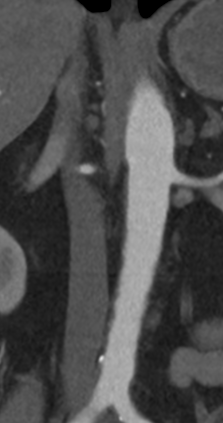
Coronal CT angiography reformat of the abdominal aorta.
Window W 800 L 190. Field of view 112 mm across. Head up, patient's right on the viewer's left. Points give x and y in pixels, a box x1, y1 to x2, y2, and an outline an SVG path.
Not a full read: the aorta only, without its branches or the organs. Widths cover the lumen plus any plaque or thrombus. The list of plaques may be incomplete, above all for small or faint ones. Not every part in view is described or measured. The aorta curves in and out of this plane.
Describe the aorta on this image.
Abdominal aorta: outline M140 88H153L168 113L177 178L168 184L159 258L138 318L129 403L93 404L99 358L110 345L109 324L122 288V249L129 237L123 232L129 230V206L123 202L126 135Z
- finding: single lumen, without aneurysm or stenosis
- size: up to about 23 mm wide on this picture
- non-calcified plaque or thrombus: (x=100, y=372); (x=126, y=201)
- wall calcification: (x=101, y=358)